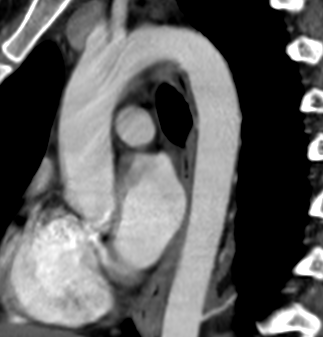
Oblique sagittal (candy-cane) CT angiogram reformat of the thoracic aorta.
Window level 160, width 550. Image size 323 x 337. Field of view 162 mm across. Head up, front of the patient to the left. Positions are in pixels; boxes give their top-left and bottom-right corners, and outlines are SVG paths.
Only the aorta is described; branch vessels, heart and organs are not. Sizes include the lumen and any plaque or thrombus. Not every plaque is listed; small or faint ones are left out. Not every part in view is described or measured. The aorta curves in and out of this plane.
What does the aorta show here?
Aorta from the ascending part to the descending thoracic part: outline M118 13L126 35L146 26L201 35L224 63L235 95L237 148L196 336H162L189 225L199 137L190 76L176 60L157 59L135 72L111 109L113 199L68 197L59 139L66 88L93 28Z
- finding: unremarkable
- size: up to about 27 mm wide on this picture